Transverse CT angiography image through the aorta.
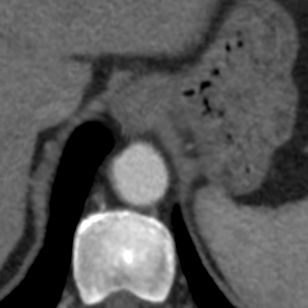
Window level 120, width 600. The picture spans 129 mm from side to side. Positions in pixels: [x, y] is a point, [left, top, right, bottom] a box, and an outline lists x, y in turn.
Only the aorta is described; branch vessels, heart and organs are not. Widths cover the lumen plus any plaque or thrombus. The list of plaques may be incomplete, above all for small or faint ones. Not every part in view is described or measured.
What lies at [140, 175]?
Patent lumen of the aorta.
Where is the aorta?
[116, 145, 164, 202].
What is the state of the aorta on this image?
No aneurysm, dissection or stenosis.
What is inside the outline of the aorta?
Patent lumen: about 230 HU.
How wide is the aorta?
24 x 20 mm.